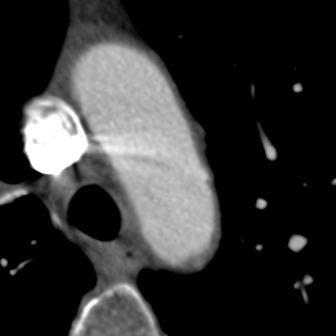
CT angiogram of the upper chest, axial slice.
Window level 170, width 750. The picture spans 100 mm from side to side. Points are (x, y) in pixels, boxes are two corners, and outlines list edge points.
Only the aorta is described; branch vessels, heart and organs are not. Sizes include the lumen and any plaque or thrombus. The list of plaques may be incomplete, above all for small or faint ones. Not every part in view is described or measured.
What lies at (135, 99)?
Patent lumen of the aortic arch.
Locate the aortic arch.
Outline (103, 44) (123, 46) (143, 55) (164, 78) (187, 126) (212, 198) (212, 232) (197, 253) (169, 260) (152, 246) (120, 173) (93, 137) (89, 117) (75, 88) (75, 76) (77, 63) (91, 49).
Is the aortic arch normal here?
No aneurysm, dissection or stenosis.
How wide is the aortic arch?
Seen along its length, about 26 mm in width.
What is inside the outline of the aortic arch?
Patent lumen: near 320 HU.